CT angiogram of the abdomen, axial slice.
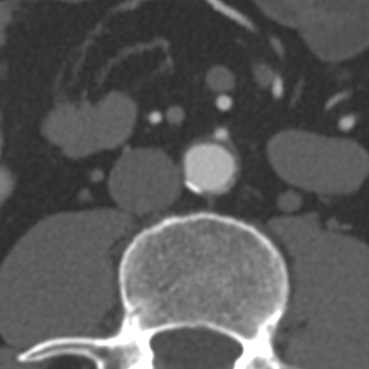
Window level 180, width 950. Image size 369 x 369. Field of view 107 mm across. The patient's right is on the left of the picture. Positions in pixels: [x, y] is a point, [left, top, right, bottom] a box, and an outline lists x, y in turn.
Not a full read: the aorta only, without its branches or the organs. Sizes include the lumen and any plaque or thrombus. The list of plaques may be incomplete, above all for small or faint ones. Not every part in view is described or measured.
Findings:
Abdominal aorta [179, 134, 240, 193]: no aneurysm, dissection or stenosis, 19 x 18 mm. Lumen: outline [200, 144, 221, 146, 233, 158, 231, 179, 221, 191, 203, 191, 186, 179, 186, 153], about 360 HU. Non-calcified wall material: outline [196, 134, 218, 134, 238, 149, 240, 177, 236, 183, 231, 180, 234, 158, 221, 145, 193, 145, 185, 158, 179, 159, 181, 147], along the anterior wall. Wall calcification: [195, 188], along the right posterior wall.
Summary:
No aneurysm, dissection or stenosis here. Atherosclerosis, with calcified plaque and non-calcified plaque or thrombus.